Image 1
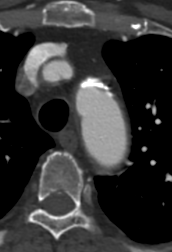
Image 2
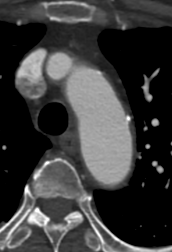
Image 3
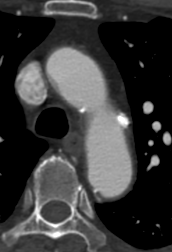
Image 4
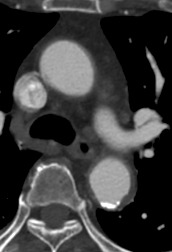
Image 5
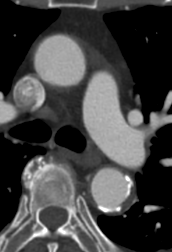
CT angiogram of the aorta, axial stack going downward.
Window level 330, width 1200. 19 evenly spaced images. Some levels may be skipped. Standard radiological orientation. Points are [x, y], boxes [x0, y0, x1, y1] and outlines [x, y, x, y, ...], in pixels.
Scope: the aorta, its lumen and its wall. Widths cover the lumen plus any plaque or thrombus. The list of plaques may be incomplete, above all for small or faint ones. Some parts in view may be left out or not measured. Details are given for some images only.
Image 4. Ascending aorta outline [57, 42, 75, 44, 89, 61, 92, 69, 91, 85, 82, 94, 70, 94, 61, 91, 42, 74, 42, 65, 40, 63, 43, 54, 52, 44]: single lumen, without aneurysm or stenosis. Descending thoracic aorta outline [106, 159, 122, 159, 133, 170, 135, 188, 133, 199, 120, 209, 99, 207, 92, 203, 86, 194, 86, 174, 96, 162]: not aneurysmal, dissected or narrowed. Contrast-filled lumen: [110, 180]. Non-calcified wall material: [90, 192], on the right side; [129, 197], along the left wall. Calcified plaque: [109, 205], on the posterior side.
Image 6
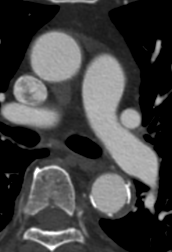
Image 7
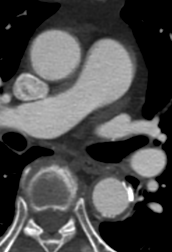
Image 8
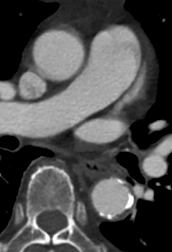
Image 8. Proximal ascending aorta outline [51, 32, 67, 33, 74, 37, 81, 46, 82, 57, 80, 64, 70, 75, 64, 78, 50, 77, 36, 63, 36, 43, 45, 33]: single lumen, without aneurysm or stenosis. Descending thoracic aorta outline [110, 176, 121, 178, 125, 181, 133, 191, 134, 197, 130, 211, 126, 215, 115, 219, 107, 219, 99, 215, 93, 205, 93, 198, 90, 194, 97, 184]: not aneurysmal, dissected or narrowed. Contrast-filled lumen: [108, 196]. Non-calcified wall material: [125, 213], on the left posterior side. Calcified plaque: [109, 216], along the posterior wall; [119, 181], along the anterior wall; [131, 199], along the left wall.
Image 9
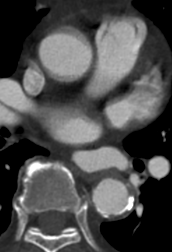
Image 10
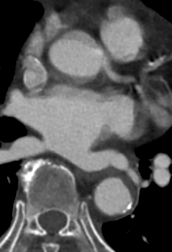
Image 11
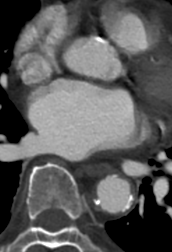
Image 11. Descending thoracic aorta outline [112, 174, 124, 177, 133, 186, 134, 190, 133, 205, 128, 211, 120, 215, 105, 214, 96, 208, 92, 200, 92, 191, 96, 183]: no aneurysm, dissection or stenosis. Contrast-filled lumen: [114, 194]. Non-calcified wall material: [94, 193], on the right side; [131, 187], on the left side. Calcified plaque: [97, 202], on the right posterior side; [130, 198], on the left posterior side.
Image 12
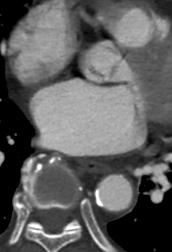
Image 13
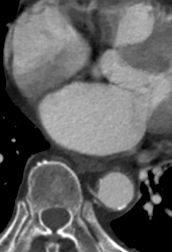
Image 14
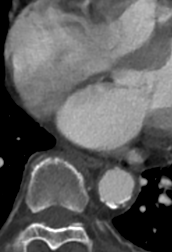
Image 12. Descending thoracic aorta outline [116, 173, 123, 174, 129, 178, 137, 194, 134, 204, 122, 214, 106, 212, 95, 200, 95, 189, 100, 180, 109, 174]: single lumen, without aneurysm or stenosis. Contrast-filled lumen: [116, 192]. Non-calcified wall material: [122, 211], along the left posterior wall. Calcified plaque: [98, 201], on the right side.
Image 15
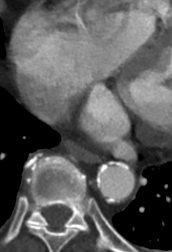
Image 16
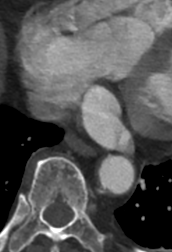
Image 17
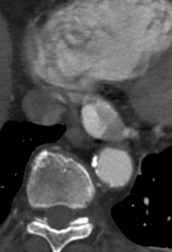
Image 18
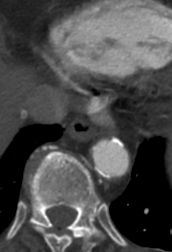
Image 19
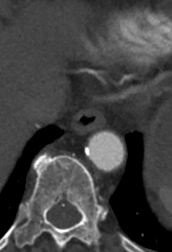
Image 17. Aorta outline [106, 149, 120, 150, 130, 160, 130, 174, 123, 186, 117, 184, 111, 187, 108, 182, 96, 173, 92, 165, 93, 156, 96, 153, 102, 153]: single lumen, without aneurysm or stenosis. Calcified plaque: [94, 163], on the right anterior side; [97, 171], on the right side.
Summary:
No aneurysm, dissection or stenosis on these images. Atherosclerosis, with calcified plaque and non-calcified plaque or thrombus.